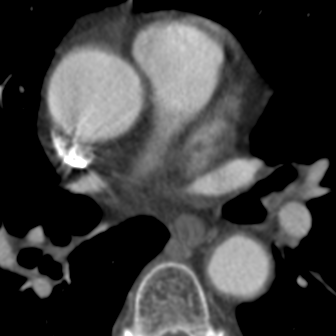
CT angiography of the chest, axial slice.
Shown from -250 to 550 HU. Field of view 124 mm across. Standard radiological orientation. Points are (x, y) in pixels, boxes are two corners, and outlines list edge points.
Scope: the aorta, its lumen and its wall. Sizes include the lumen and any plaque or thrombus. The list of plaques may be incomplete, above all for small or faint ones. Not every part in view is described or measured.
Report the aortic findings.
Proximal ascending aorta: (48, 50)-(141, 138)
- finding: not aneurysmal, dissected or narrowed
- size: about 34 mm across
Descending aorta: (203, 231)-(268, 297)
- finding: single lumen, without aneurysm or stenosis
- size: measuring 26 by 23 mm
- lumen: about 320 HU